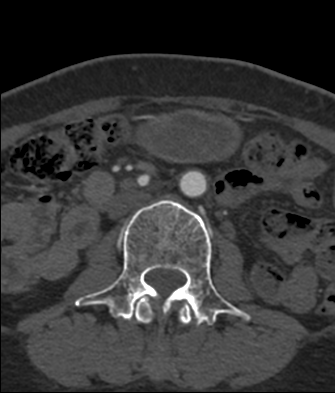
Transverse CT angiogram image through the abdomen.
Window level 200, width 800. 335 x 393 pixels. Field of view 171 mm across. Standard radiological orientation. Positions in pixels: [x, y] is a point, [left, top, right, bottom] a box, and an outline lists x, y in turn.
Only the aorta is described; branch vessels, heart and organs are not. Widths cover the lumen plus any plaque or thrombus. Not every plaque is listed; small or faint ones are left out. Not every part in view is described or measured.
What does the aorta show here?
Abdominal aorta [182, 173, 205, 194]: no aneurysm, dissection or stenosis, measuring 13 by 11 mm.